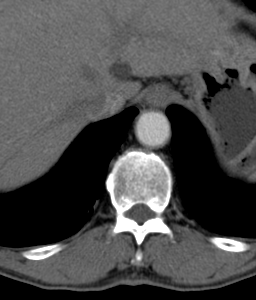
Transverse CT angiography image through the aorta.
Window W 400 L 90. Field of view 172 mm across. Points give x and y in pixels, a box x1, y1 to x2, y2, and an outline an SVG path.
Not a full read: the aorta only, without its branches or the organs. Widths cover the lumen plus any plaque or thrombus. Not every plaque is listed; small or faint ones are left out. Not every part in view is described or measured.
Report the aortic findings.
Aorta x1=137 y1=112 x2=168 y2=145: no aneurysm, dissection or stenosis, diameter about 22 mm.